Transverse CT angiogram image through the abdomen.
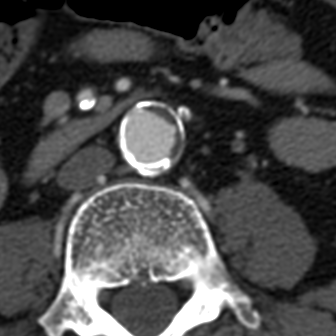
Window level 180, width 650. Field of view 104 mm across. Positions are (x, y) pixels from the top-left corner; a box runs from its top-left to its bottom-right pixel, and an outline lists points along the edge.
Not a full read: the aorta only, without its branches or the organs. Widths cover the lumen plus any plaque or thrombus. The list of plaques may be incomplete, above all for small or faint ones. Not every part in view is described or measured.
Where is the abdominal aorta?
(119, 102)-(183, 175).
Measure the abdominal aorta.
24 x 20 mm.
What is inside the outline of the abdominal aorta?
Lumen: outline (142, 110) (155, 113) (170, 125) (174, 144) (169, 153) (136, 159) (130, 151) (125, 137) (126, 118) (139, 115), 50% of the cross-section. Non-calcified plaque or thrombus: (179, 144), on the left side. Calcified plaque: (131, 160), along the right posterior wall; (141, 104), along the anterior wall; (179, 122), along the left anterior wall.
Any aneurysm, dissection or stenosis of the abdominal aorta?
Wall thickening from plaque or thrombus, without a tight stenosis.